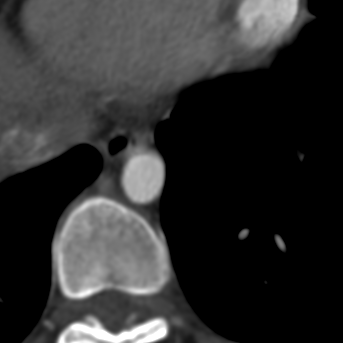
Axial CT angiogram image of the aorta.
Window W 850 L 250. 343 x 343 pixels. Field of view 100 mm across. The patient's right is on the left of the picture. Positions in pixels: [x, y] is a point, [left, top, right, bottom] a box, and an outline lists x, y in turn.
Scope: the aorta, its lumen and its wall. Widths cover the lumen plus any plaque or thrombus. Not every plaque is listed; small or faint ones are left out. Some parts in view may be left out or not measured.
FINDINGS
Aorta [122, 153, 163, 200]: normal, measuring 15 by 12 mm.
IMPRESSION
Normal aorta here.